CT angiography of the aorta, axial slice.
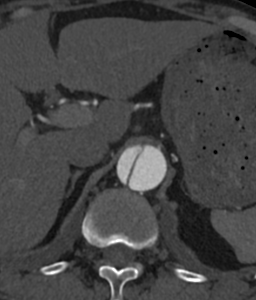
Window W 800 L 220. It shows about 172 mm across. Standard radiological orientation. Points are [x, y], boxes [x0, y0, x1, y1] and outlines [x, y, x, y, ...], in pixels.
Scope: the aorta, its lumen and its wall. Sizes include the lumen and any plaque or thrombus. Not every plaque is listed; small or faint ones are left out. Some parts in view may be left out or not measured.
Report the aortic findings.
Aorta: [117, 145, 166, 191]
- finding: dissected, with a true and a false lumen
- size: 34 x 31 mm
- true lumen: outline [133, 146, 140, 146, 145, 149, 140, 155, 138, 153, 136, 155, 124, 183, 117, 173, 118, 160, 128, 147], on the right anterior side
- false lumen: outline [149, 145, 157, 148, 165, 160, 166, 170, 164, 176, 152, 188, 142, 191, 132, 189, 129, 186, 129, 178, 132, 174, 134, 165], on the left side, near 380 HU